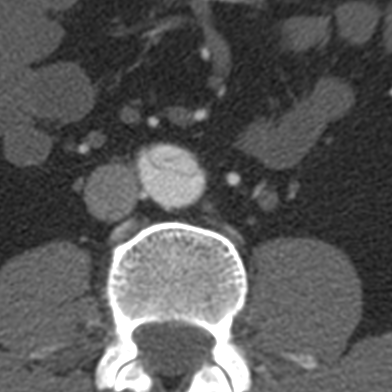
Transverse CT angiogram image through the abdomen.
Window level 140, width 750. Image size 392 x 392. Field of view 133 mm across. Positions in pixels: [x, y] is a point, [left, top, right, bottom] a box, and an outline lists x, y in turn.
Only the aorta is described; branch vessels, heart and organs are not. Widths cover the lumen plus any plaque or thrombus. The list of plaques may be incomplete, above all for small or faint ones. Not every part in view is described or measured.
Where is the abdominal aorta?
[137, 145, 204, 206].
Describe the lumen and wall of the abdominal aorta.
True lumen: outline [154, 145, 183, 149, 196, 166, 176, 160, 168, 166, 155, 166, 149, 160, 149, 150], along the anterior wall, about 280 HU. False lumen: [161, 186], about 290 HU.
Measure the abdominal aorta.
24 x 20 mm.
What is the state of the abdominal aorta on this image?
Dissected, with a true and a false lumen.